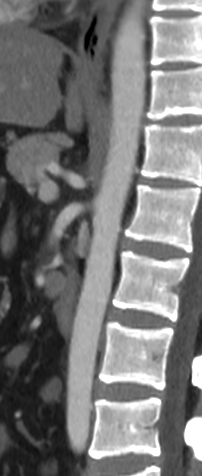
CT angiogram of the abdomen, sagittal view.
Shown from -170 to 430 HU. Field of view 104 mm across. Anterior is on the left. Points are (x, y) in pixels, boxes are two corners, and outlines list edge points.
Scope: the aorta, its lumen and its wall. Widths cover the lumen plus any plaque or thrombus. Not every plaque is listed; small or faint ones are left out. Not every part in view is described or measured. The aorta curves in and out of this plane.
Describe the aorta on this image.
Aorta from the descending thoracic part to the abdominal part outline (130, 11) (138, 11) (142, 32) (144, 77) (138, 118) (140, 125) (114, 241) (110, 288) (94, 350) (87, 437) (85, 440) (72, 440) (68, 425) (70, 353) (95, 232) (95, 202) (102, 190) (114, 134) (112, 84) (118, 35): normal, greatest width here about 15 mm.